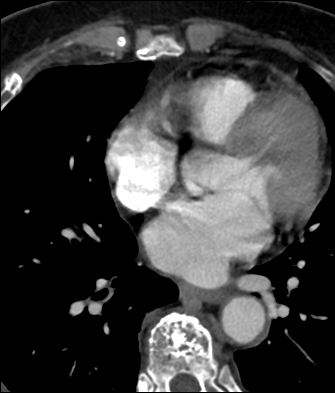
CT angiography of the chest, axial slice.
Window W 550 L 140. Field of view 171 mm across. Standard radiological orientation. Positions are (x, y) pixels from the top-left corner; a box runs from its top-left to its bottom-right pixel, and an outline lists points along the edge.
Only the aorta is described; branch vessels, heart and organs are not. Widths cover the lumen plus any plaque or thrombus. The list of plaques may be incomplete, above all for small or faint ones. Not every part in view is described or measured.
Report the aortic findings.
Descending thoracic aorta (223, 297)-(265, 342): not aneurysmal, dissected or narrowed, about 23 mm across.